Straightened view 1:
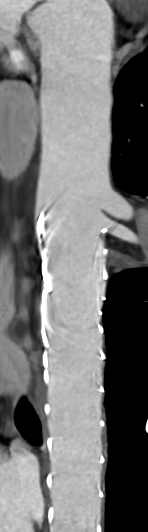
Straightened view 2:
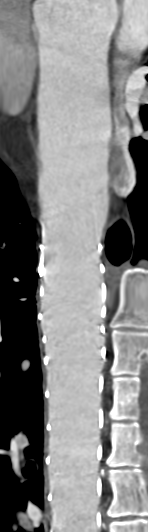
Straightened (curved planar) CT angiogram reformats of the aorta in two planes at right angles.
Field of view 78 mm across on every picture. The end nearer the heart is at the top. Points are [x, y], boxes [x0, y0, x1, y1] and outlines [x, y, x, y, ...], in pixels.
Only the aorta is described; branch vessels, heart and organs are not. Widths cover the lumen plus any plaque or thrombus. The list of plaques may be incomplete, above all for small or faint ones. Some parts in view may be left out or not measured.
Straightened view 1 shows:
Aorta from the ascending part to the descending thoracic part [28, 0, 115, 531]: slightly wide in the ascending part (borderline), with no dissection or stenosis, up to about 38 mm wide on this picture. Bright stent struts ring the lumen.
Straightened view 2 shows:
Aorta from the ascending part to the descending thoracic part [34, 0, 119, 531]: borderline calibre in the ascending part; not dissected or narrowed, up to about 38 mm wide on this picture. A stent is in place; its struts show as bright spots around the lumen.
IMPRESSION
Borderline calibre of the ascending aorta.